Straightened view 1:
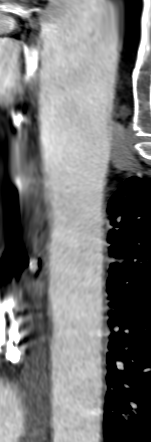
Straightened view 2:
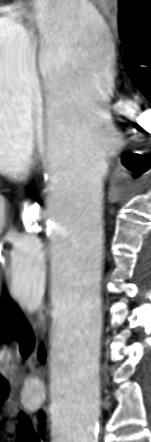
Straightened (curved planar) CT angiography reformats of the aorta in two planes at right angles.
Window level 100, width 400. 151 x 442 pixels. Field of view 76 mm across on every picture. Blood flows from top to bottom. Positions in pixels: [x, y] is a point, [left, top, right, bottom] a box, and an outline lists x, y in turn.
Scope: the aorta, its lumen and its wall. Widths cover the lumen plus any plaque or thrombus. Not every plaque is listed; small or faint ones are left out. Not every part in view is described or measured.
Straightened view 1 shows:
Aorta from the ascending part to the descending thoracic part [31, 0, 118, 441]: mildly dilated in the arch, greatest width here about 39 mm.
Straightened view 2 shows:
Aorta from the ascending part to the descending thoracic part [29, 0, 121, 441]: mildly dilated in the arch, greatest width here about 38 mm. Calcified plaque: [97, 429].
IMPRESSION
Mild dilatation of the aortic arch. Atherosclerosis, with calcified plaque.